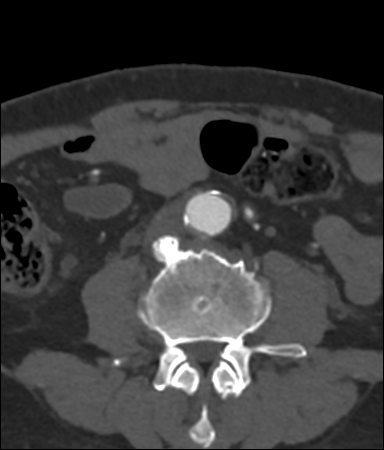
Axial CT angiogram image of the abdomen.
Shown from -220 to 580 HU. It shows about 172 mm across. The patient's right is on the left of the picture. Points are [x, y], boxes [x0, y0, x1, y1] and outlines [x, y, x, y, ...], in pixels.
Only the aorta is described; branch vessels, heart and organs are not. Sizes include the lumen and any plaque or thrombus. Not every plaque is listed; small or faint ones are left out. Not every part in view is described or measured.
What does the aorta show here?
Abdominal aorta: outline [207, 186, 216, 186, 219, 196, 230, 209, 227, 224, 215, 234, 198, 230, 183, 221, 183, 213, 188, 202, 201, 194]
- finding: single lumen, without aneurysm or stenosis
- size: measuring 21 by 20 mm
- wall calcification: [186, 219], along the right wall